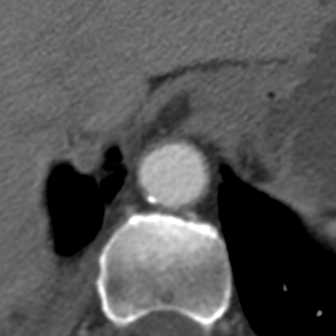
Transverse CT angiogram image through the aorta.
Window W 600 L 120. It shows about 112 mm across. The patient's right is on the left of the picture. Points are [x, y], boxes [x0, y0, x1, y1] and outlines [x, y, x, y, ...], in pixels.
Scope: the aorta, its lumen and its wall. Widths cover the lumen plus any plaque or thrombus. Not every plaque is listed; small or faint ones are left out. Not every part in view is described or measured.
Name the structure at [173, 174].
Lumen of the aorta.
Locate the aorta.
[140, 144, 205, 207].
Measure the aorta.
23 x 21 mm.
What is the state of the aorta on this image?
Single lumen, without aneurysm or stenosis.
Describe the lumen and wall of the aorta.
Lumen: about 240 HU. Calcified plaque: [151, 199], along the right posterior wall.